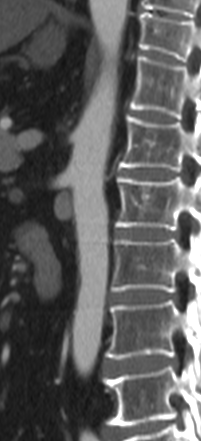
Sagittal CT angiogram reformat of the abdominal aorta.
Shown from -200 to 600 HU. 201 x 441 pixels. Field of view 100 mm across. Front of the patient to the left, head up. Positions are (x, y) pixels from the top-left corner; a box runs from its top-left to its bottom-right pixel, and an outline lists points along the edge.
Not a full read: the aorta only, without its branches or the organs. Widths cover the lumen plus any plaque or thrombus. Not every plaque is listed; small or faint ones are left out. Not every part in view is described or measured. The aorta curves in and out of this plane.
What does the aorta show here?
Descending aorta (91, 0)-(125, 50): no aneurysm, dissection or stenosis, only partly in this plane.
Abdominal aorta outline (102, 79) (111, 79) (112, 86) (112, 112) (101, 181) (105, 210) (105, 286) (96, 351) (90, 365) (80, 367) (75, 356) (74, 327) (83, 283) (82, 255) (75, 187) (67, 181) (67, 170) (74, 157) (72, 135) (90, 108): no aneurysm, dissection or stenosis, up to about 17 mm wide on this picture.